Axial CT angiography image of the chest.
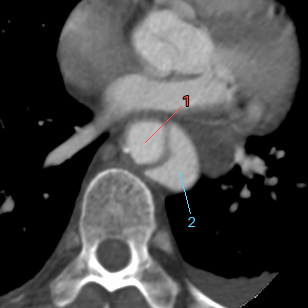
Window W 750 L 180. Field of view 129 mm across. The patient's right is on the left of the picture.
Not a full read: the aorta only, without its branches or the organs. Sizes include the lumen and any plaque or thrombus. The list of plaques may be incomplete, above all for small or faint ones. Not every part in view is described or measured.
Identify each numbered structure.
1. True lumen of the descending thoracic aorta.
2. False lumen of the descending thoracic aorta.
Dissection of the descending thoracic aorta.